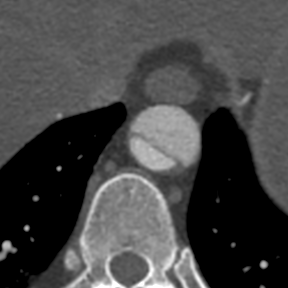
CT angiogram of the chest, axial slice.
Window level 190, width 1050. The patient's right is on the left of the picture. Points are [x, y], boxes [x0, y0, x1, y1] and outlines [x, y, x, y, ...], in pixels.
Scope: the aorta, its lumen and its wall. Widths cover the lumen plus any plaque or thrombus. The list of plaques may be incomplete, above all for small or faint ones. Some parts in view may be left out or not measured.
Findings:
Descending thoracic aorta outline [158, 105, 178, 107, 196, 123, 199, 155, 181, 173, 157, 173, 143, 166, 131, 152, 131, 125, 143, 111]: dissected, with a true and a false lumen. True lumen: outline [139, 136, 156, 141, 176, 162, 164, 170, 143, 166, 131, 152, 131, 139], on the right posterior side, about 400 HU. False lumen: [173, 130], along the left anterior wall, near 330 HU. Non-calcified wall material: [179, 169], on the left posterior side.
Summary:
Dissection of the descending thoracic aorta.